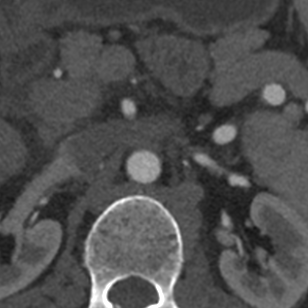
Transverse CT angiography image through the aorta.
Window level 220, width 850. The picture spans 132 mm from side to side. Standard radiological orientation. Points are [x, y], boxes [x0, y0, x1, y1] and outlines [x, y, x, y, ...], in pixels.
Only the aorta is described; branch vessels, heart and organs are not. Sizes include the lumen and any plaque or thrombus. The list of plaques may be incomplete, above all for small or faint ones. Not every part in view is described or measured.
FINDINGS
Aorta [126, 150, 160, 182]: single lumen, without aneurysm or stenosis, about 15 mm across.
Summary:
No aneurysm, dissection or stenosis here.